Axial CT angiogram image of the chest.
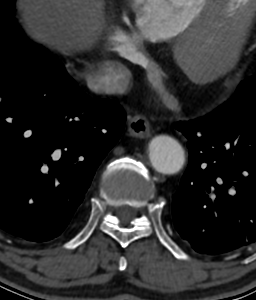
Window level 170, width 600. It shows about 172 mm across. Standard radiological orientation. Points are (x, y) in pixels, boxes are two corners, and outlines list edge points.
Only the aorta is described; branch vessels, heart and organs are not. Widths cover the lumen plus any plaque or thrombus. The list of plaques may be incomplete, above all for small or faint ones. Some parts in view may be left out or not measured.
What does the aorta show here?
Descending aorta: (149, 136)-(183, 173)
- finding: not aneurysmal, dissected or narrowed
- size: measuring 27 by 23 mm